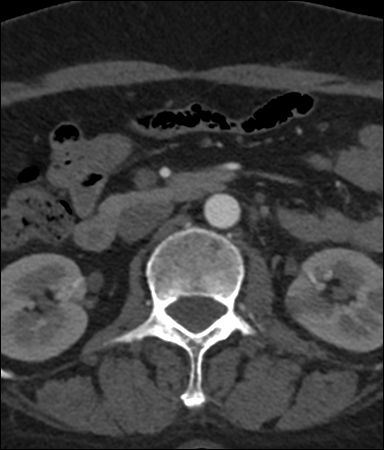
Axial CT angiography image of the abdomen.
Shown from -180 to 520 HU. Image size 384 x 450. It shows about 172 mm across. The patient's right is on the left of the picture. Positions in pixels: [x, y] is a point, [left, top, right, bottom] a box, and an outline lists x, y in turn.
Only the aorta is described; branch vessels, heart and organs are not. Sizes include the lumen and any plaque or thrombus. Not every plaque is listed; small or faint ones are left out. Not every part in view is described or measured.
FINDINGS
Abdominal aorta [206, 194, 239, 227]: normal, diameter about 15 mm. Lumen: near 290 HU.
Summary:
Normal aorta here.